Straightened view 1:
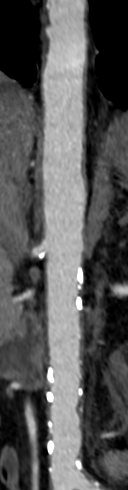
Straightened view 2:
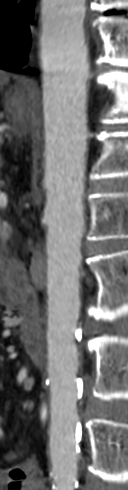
Straightened (curved planar) CT angiogram reformats of the aorta in two planes at right angles.
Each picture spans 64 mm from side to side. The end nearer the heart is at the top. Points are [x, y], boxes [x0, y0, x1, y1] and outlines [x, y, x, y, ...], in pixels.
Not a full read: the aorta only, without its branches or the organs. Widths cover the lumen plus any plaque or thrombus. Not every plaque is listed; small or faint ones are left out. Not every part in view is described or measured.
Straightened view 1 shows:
Aorta from the descending thoracic part to the abdominal part outline [44, 0, 85, 0, 87, 14, 86, 107, 81, 130, 86, 137, 83, 166, 87, 184, 83, 185, 81, 219, 83, 389, 79, 414, 80, 471, 93, 480, 80, 489, 54, 489, 47, 450, 50, 359, 47, 269, 42, 256, 46, 230]: not aneurysmal, dissected or narrowed, greatest width here about 22 mm. Non-calcified plaque or thrombus: [46, 22]; [46, 44]. Wall calcification: [49, 396]; [50, 375]; [50, 447]; [78, 464]; [79, 304]; [80, 276].
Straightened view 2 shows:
Aorta from the descending thoracic part to the abdominal part outline [42, 0, 85, 0, 87, 10, 88, 135, 82, 196, 86, 232, 80, 244, 83, 296, 79, 304, 84, 385, 76, 489, 52, 488, 52, 464, 47, 459, 50, 399, 45, 382, 48, 229, 43, 220, 47, 195, 43, 183]: no aneurysm, dissection or stenosis, up to about 23 mm wide on this picture. Non-calcified plaque or thrombus: [79, 375]; [79, 408]. Wall calcification: [78, 336]; [78, 432]; [80, 385].
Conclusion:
No aneurysm, dissection or stenosis here. Atherosclerosis, with calcified plaque and non-calcified plaque or thrombus.